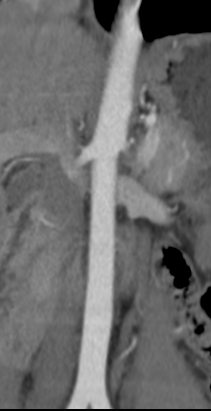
Coronal CT angiography reformat of the abdominal aorta.
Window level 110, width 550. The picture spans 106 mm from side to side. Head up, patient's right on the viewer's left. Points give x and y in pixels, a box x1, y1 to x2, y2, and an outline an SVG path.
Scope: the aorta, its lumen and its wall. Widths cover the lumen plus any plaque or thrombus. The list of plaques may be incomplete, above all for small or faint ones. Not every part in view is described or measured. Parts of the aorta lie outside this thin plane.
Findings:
Aorta from the diaphragm to the abdominal part outline M126 13L134 17L139 37L131 73V107L125 124V145L116 154L113 177L111 317L103 368L107 402H72L80 374L92 234L95 162L86 156L85 149L96 134Z: normal, cut off-center by this plane.
Conclusion:
Normal aorta here.